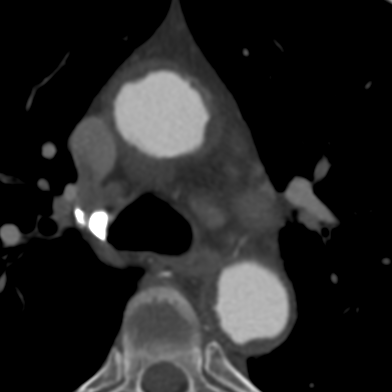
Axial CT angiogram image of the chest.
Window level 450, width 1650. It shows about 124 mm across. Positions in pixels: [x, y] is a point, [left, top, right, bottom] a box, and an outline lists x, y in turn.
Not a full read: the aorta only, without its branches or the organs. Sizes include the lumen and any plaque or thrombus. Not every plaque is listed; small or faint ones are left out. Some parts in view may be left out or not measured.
Aorta:
Ascending aorta [107, 59, 214, 166]: borderline calibre; not dissected or narrowed, 36 x 34 mm. Contrast-filled lumen: outline [156, 70, 172, 70, 188, 78, 208, 108, 203, 142, 193, 153, 152, 157, 129, 145, 116, 130, 114, 99, 120, 87], near 770 HU. Non-calcified wall material: [140, 69].
Descending thoracic aorta [202, 255, 296, 349]: no aneurysm, dissection or stenosis, measuring 30 by 30 mm. Contrast-filled lumen: [252, 302]. Non-calcified wall material: outline [212, 276, 216, 277, 216, 300, 212, 309, 226, 340, 213, 332, 204, 317, 202, 298], along the right wall; outline [259, 257, 279, 266, 290, 279, 296, 298, 294, 310, 289, 309, 289, 294, 278, 274, 260, 263], along the left anterior wall.
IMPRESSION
Borderline calibre of the ascending aorta. Non-calcified plaque or thrombus.